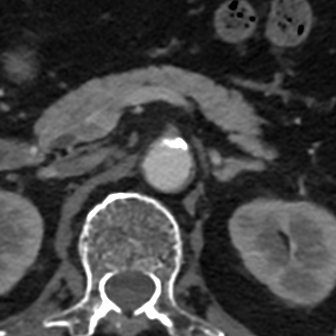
CT angiogram of the abdomen, axial slice.
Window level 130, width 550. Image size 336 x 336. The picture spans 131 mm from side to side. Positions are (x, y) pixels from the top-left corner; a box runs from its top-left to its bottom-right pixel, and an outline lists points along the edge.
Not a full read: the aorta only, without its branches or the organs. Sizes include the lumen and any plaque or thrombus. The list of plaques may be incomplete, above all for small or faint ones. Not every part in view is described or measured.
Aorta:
Abdominal aorta (140, 137)-(192, 194): no aneurysm, dissection or stenosis, 23 x 20 mm. Contrast-filled lumen: outline (157, 147) (185, 149) (191, 156) (189, 173) (175, 189) (164, 190) (147, 180) (142, 164) (149, 150), about 210 HU. Calcified plaque: (181, 143), on the anterior side.
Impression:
No aneurysm, dissection or stenosis here. Atherosclerosis, with calcified plaque.